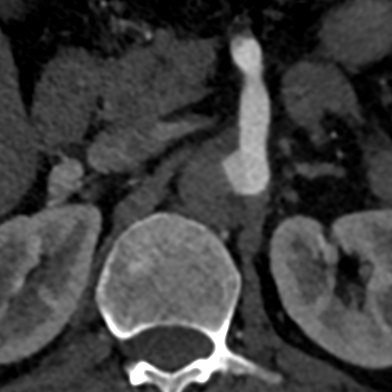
Transverse CT angiogram image through the abdomen.
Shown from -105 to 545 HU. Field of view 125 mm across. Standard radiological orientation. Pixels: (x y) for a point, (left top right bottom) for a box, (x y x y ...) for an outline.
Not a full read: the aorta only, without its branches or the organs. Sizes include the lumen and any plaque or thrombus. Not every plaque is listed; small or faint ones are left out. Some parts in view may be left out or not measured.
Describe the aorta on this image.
Abdominal aorta: outline (224 127 238 127 245 137 265 150 267 182 250 212 232 221 212 221 195 212 186 201 182 169 190 152 214 139)
- finding: dissected, with a true and a false lumen
- size: diameter about 28 mm
- true lumen: outline (242 137 252 139 265 150 267 182 258 193 237 191 224 170 223 162 239 150), along the left wall
- false lumen: (207 187), on the right side, near 70 HU